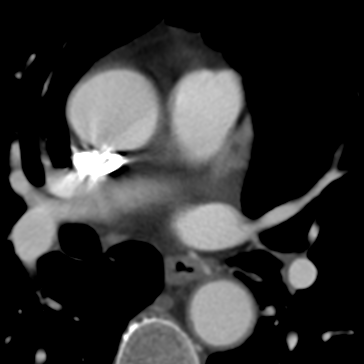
Transverse CT angiogram image through the chest.
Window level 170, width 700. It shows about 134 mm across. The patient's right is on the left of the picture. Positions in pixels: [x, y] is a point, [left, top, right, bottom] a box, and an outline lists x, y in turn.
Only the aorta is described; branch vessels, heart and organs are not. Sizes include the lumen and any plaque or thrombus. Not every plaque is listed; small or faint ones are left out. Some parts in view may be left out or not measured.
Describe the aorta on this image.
[{"segment": "proximal ascending aorta", "location": "[68, 69, 157, 159]", "finding": "not aneurysmal, dissected or narrowed", "size": "diameter about 33 mm"},
{"segment": "descending aorta", "location": "[190, 282, 251, 345]", "finding": "not aneurysmal, dissected or narrowed", "size": "measuring 24 by 23 mm", "contrast-filled lumen": "about 290 HU"}]